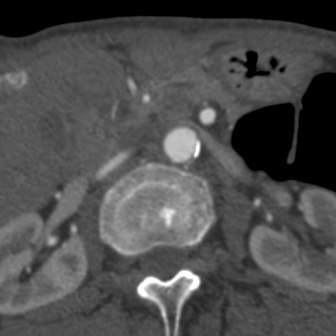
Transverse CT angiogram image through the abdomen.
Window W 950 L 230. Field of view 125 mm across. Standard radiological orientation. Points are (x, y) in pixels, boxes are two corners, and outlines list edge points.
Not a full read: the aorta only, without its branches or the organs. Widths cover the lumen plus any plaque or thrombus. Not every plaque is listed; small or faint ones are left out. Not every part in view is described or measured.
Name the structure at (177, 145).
Contrast-filled lumen of the abdominal aorta.
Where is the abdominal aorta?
Outline (181, 124) (197, 127) (205, 137) (205, 154) (193, 166) (168, 159) (162, 149) (166, 133).
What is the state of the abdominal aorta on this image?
No aneurysm, dissection or stenosis.
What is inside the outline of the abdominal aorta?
Contrast-filled lumen: outline (181, 127) (192, 131) (188, 137) (191, 140) (190, 153) (186, 159) (174, 161) (164, 148) (164, 140). Non-calcified plaque or thrombus: outline (202, 140) (206, 142) (203, 158) (193, 166) (186, 166) (183, 161) (200, 153), along the left posterior wall, near 60 HU. Wall calcification: (197, 148), on the left side.
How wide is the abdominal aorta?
Diameter about 16 mm.